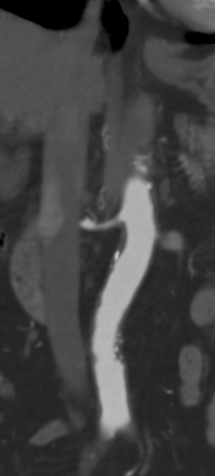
CT angiogram of the abdomen, coronal view.
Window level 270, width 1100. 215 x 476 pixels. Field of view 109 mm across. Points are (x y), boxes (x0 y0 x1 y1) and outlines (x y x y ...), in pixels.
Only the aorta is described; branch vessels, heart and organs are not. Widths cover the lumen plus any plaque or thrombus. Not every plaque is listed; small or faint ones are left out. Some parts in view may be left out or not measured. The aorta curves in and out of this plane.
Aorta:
Abdominal aorta outline (132 177 150 181 157 235 117 328 122 341 117 342 121 344 116 353 122 356 127 409 133 411 126 425 106 433 98 411 96 358 90 340 115 250 121 235 127 233 118 214 123 185): single lumen, without aneurysm or stenosis, greatest width here about 17 mm. Non-calcified wall material: (123 241), near 40 HU.
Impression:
No aneurysm, dissection or stenosis here. Atherosclerosis, with non-calcified plaque or thrombus.